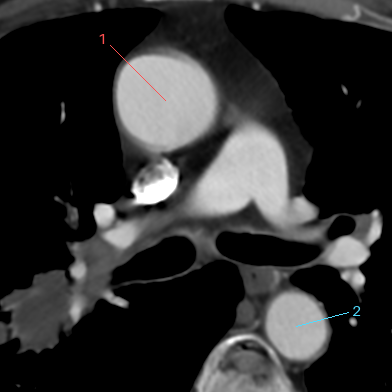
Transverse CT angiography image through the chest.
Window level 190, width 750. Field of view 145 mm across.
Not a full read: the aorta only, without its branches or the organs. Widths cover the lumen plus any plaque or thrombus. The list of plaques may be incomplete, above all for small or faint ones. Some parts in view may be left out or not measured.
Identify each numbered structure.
1. Lumen of the ascending aorta.
2. Lumen of the descending thoracic aorta.
Borderline calibre of the ascending aorta.